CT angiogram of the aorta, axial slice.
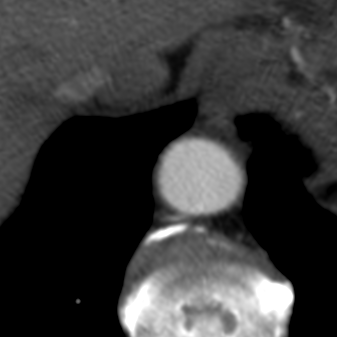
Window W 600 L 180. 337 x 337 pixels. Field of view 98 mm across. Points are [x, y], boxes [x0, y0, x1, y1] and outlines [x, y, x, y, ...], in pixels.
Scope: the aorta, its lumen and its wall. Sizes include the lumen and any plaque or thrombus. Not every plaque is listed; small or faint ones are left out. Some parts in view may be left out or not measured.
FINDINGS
Aorta [162, 140, 237, 213]: not aneurysmal, dissected or narrowed, about 22 mm across.
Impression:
No aneurysm, dissection or stenosis here.